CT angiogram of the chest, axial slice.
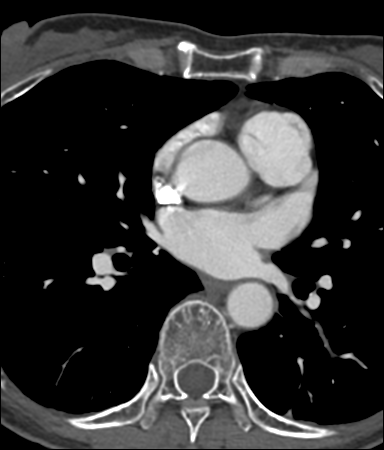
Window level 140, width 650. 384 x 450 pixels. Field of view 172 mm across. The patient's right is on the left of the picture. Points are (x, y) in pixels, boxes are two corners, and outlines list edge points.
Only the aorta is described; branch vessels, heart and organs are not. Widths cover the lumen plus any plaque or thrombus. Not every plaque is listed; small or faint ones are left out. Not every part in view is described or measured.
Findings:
Descending thoracic aorta outline (246, 281) (259, 281) (269, 291) (273, 300) (272, 314) (258, 326) (243, 326) (237, 323) (227, 310) (227, 297) (231, 288) (239, 282): single lumen, without aneurysm or stenosis, diameter about 21 mm.
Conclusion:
No aneurysm, dissection or stenosis here.